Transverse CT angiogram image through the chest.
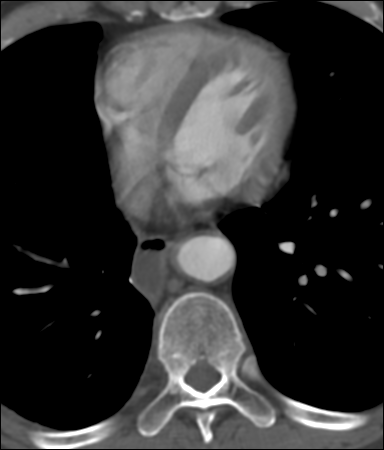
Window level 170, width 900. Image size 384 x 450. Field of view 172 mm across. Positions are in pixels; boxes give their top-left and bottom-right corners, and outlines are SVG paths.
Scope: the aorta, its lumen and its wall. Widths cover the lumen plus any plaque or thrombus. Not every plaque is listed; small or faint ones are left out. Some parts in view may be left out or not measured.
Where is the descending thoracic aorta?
x1=179 y1=231 x2=233 y2=284.
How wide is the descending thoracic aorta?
Diameter about 24 mm.
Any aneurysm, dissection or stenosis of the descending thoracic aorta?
No aneurysm, dissection or stenosis.
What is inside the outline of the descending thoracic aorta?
Contrast-filled lumen: near 350 HU.